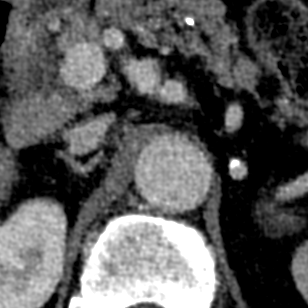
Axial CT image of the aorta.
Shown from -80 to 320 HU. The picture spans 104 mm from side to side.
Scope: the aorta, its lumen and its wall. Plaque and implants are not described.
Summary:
Contrast-enhanced, venous phase. Attenuation in the aorta is near 180 HU. No aneurysm or dissection.